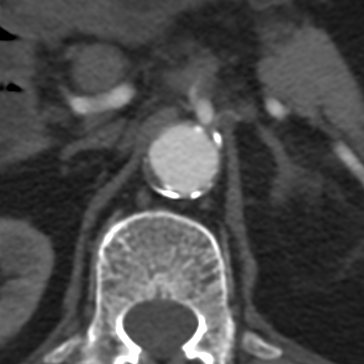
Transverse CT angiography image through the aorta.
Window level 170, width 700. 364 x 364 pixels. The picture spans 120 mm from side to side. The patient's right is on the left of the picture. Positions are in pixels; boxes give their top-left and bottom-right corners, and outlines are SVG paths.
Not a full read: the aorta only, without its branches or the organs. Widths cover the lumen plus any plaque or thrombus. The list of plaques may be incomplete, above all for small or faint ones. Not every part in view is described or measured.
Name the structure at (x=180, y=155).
Contrast-filled lumen of the aorta.
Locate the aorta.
x1=144 y1=125 x2=222 y2=198.
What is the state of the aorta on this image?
Single lumen, without aneurysm or stenosis.
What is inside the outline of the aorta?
Contrast-filled lumen: outline M177 125L193 127L196 134L202 132L216 152L214 172L187 192H181L169 179H163L152 165L150 155L154 143Z, near 320 HU. Non-calcified wall material: (x=150, y=172), on the right posterior side. Wall calcification: (x=171, y=194), along the right posterior wall; (x=195, y=194), along the posterior wall; (x=217, y=137), on the left anterior side.
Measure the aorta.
Diameter about 25 mm.